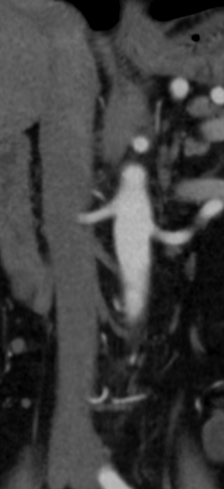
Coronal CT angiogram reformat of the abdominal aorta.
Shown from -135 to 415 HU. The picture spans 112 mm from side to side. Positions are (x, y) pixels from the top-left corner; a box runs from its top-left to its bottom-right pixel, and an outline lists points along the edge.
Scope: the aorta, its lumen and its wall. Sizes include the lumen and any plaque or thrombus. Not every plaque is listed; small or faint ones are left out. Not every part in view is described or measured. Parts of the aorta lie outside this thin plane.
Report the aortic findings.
Abdominal aorta: outline (128, 168) (138, 168) (143, 174) (142, 189) (147, 202) (150, 223) (154, 227) (147, 239) (148, 260) (141, 273) (143, 283) (137, 310) (131, 310) (129, 307) (128, 292) (132, 287) (120, 261) (116, 236) (118, 216) (112, 209) (125, 188) (124, 175)
- finding: not aneurysmal, dissected or narrowed
- size: greatest width here about 17 mm